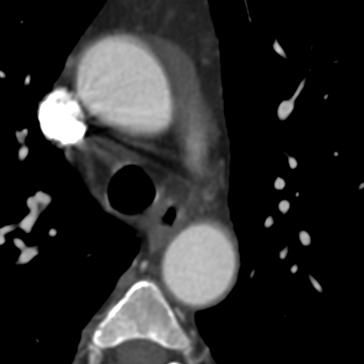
Transverse CT angiogram image through the chest.
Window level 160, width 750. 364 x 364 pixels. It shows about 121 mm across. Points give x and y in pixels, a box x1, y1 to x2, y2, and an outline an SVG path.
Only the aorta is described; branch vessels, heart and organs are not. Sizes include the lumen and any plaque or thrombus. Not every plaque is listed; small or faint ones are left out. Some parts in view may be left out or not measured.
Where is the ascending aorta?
x1=78 y1=38 x2=170 y2=129.
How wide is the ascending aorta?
About 27 mm wide, cut at a slant.
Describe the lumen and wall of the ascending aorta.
Lumen: near 320 HU.
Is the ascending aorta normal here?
No aneurysm, dissection or stenosis.
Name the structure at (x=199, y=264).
Lumen of the descending aorta.
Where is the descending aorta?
x1=163 y1=225 x2=234 y2=304.
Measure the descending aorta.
Measuring 27 by 23 mm.
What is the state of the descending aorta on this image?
No aneurysm, dissection or stenosis.
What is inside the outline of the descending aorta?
Lumen: near 340 HU.